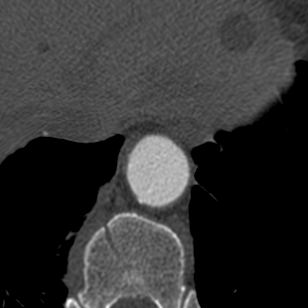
Transverse CT angiography image through the aorta.
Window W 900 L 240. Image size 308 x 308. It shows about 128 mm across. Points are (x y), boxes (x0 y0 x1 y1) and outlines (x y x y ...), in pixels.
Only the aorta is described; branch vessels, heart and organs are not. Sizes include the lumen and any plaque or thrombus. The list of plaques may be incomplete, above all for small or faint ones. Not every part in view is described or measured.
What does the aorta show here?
Aorta (126 136 188 206): not aneurysmal, dissected or narrowed, measuring 29 by 26 mm.